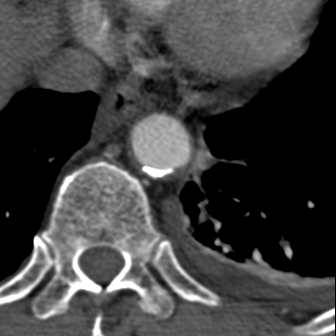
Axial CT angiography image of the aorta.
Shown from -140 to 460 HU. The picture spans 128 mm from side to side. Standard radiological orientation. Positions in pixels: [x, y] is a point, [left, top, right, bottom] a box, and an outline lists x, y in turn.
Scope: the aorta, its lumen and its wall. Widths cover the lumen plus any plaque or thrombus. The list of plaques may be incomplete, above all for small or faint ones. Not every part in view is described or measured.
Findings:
Aorta [128, 114, 190, 179]: single lumen, without aneurysm or stenosis, measuring 26 by 23 mm. Calcified plaque: [151, 171], on the posterior side.
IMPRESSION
No aneurysm, dissection or stenosis here. Calcified plaque.